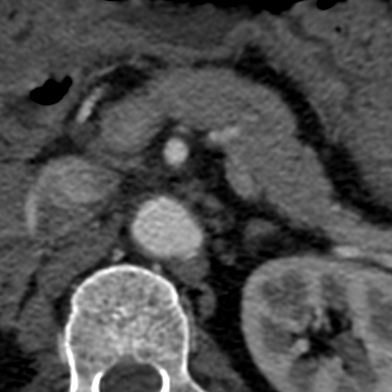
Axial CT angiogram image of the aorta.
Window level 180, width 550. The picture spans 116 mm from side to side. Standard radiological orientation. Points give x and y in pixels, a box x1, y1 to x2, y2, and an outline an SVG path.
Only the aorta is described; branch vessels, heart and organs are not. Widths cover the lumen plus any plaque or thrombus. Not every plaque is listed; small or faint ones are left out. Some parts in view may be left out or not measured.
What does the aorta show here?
Aorta x1=134 y1=197 x2=200 y2=257: no aneurysm, dissection or stenosis, short axis about 16 mm (oblique cut).